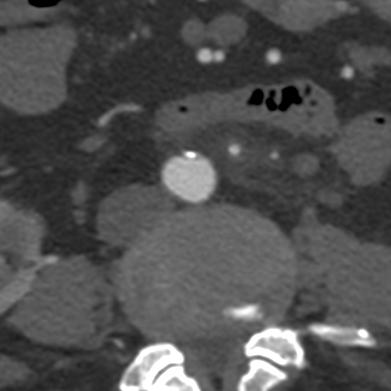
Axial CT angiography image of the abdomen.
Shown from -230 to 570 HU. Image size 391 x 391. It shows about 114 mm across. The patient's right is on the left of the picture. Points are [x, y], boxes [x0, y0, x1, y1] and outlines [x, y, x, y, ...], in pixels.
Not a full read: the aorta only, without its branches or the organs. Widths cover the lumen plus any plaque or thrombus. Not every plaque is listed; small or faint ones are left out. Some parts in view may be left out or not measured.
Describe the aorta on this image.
Abdominal aorta: outline [185, 152, 196, 152, 213, 169, 213, 187, 204, 199, 184, 199, 163, 180, 163, 169]
- finding: not aneurysmal, dissected or narrowed
- size: measuring 15 by 14 mm
- contrast-filled lumen: about 330 HU
- calcified plaque: [190, 154], along the anterior wall